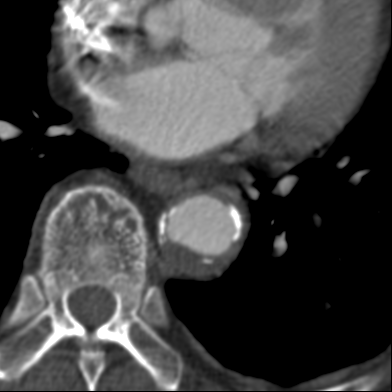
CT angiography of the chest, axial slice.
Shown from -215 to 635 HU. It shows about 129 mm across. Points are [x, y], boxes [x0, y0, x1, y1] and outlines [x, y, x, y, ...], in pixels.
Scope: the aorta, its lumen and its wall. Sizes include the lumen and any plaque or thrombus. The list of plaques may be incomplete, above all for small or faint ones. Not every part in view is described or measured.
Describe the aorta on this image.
Descending aorta: [158, 190, 242, 273]
- finding: single lumen, without aneurysm or stenosis
- size: measuring 28 by 27 mm
- patent lumen: outline [195, 194, 213, 196, 222, 211, 220, 218, 228, 221, 230, 248, 221, 255, 201, 255, 167, 238, 170, 231, 166, 229, 164, 217, 173, 215, 175, 205], near 310 HU
- non-calcified plaque or thrombus: outline [167, 241, 199, 253, 206, 271, 195, 273, 173, 263, 162, 250], along the right posterior wall; [224, 258], on the left posterior side
- calcified plaque: [162, 225], along the right wall; [234, 214], along the left anterior wall